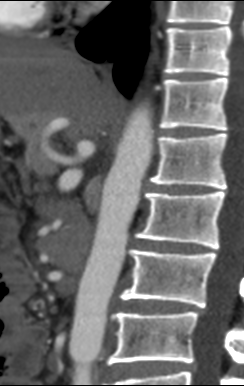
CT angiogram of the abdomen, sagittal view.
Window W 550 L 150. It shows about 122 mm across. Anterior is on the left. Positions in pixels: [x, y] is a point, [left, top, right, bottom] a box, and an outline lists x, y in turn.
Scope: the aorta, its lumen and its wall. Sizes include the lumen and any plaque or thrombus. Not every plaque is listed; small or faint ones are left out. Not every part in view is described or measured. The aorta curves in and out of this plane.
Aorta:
Abdominal aorta outline [140, 111, 146, 111, 148, 121, 150, 135, 148, 161, 139, 180, 137, 202, 125, 229, 123, 256, 107, 298, 99, 349, 90, 361, 77, 361, 71, 352, 72, 331, 80, 286, 95, 245, 104, 199, 104, 186, 115, 165, 119, 145, 123, 141, 130, 121]: normal, only partly in this plane.
IMPRESSION
Normal aorta here.